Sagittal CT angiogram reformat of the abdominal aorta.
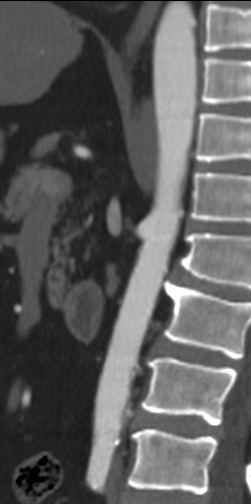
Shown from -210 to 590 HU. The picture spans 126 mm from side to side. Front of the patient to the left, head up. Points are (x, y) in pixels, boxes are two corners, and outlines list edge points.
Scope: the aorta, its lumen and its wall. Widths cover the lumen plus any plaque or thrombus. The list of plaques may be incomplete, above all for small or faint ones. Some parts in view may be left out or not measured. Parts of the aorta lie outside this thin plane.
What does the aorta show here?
Aorta from the descending thoracic part to the abdominal part: outline (175, 1) (189, 7) (194, 21) (196, 77) (180, 214) (128, 382) (120, 446) (111, 456) (92, 456) (105, 362) (140, 258) (141, 223) (156, 206) (154, 52) (164, 14)
- finding: single lumen, without aneurysm or stenosis
- size: greatest width here about 21 mm
- calcified plaque: (116, 442)